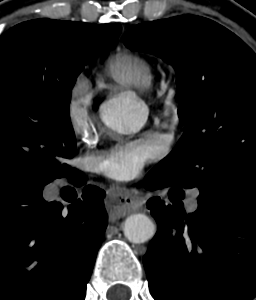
CT angiography of the chest, axial slice.
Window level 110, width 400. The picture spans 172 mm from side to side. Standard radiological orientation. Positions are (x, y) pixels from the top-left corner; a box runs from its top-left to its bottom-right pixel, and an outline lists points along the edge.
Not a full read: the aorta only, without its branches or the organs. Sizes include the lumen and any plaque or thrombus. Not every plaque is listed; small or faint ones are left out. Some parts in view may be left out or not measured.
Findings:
Proximal ascending aorta outline (125, 92) (134, 93) (146, 106) (146, 119) (136, 131) (127, 133) (114, 132) (105, 125) (102, 119) (102, 106) (114, 96): single lumen, without aneurysm or stenosis, about 29 mm across. Patent lumen: near 180 HU.
Descending aorta outline (137, 214) (144, 215) (153, 225) (153, 230) (152, 234) (145, 240) (133, 242) (125, 235) (125, 222) (130, 216): not aneurysmal, dissected or narrowed, diameter about 19 mm. Patent lumen: near 190 HU.
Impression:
No aneurysm, dissection or stenosis here.